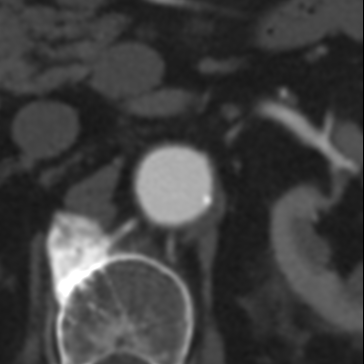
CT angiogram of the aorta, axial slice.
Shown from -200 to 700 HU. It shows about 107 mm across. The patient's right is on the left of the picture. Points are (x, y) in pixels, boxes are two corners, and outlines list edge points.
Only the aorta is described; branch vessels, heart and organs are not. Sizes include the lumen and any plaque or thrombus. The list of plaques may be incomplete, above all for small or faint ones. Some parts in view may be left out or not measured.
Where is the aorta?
Outline (167, 145) (199, 152) (211, 170) (211, 205) (192, 221) (153, 221) (137, 198) (135, 179) (139, 164) (153, 150).
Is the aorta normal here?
No aneurysm, dissection or stenosis.
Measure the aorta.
Measuring 24 by 23 mm.
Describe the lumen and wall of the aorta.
Contrast-filled lumen: about 410 HU.